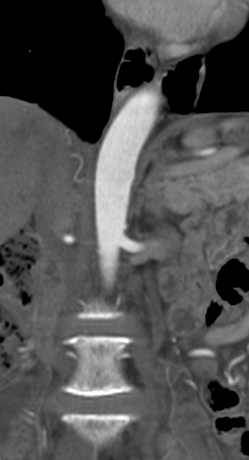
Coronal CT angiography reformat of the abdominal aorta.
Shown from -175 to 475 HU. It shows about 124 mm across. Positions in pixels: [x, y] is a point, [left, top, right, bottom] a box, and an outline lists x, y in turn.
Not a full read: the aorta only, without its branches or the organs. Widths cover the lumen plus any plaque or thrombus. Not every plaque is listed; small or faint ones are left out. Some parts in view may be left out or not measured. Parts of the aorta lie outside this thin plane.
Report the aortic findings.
Aorta from the diaphragm to the abdominal part outline [138, 93, 154, 93, 155, 113, 152, 124, 138, 150, 133, 178, 129, 185, 125, 228, 122, 231, 125, 240, 123, 245, 117, 248, 113, 266, 104, 267, 96, 224, 97, 163, 111, 125, 128, 101]: single lumen, without aneurysm or stenosis, greatest width here about 18 mm.